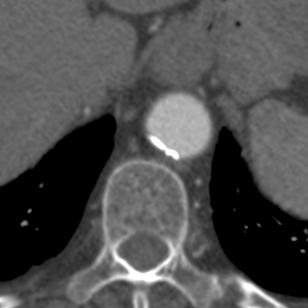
CT angiogram of the aorta, axial slice.
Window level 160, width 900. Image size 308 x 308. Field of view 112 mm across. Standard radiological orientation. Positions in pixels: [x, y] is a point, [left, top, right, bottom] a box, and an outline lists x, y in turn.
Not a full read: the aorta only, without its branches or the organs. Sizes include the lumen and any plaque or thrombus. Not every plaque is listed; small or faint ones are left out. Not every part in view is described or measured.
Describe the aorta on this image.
Aorta outline [171, 95, 190, 97, 201, 106, 208, 119, 208, 138, 203, 147, 180, 158, 163, 156, 145, 134, 145, 121, 156, 104]: no aneurysm, dissection or stenosis, diameter about 23 mm. Patent lumen: outline [171, 95, 190, 97, 206, 113, 208, 138, 201, 149, 191, 155, 184, 147, 179, 149, 172, 145, 166, 135, 162, 136, 148, 122, 156, 105]. Wall calcification: [174, 154], on the right posterior side.